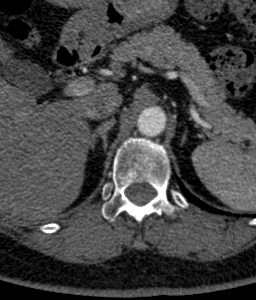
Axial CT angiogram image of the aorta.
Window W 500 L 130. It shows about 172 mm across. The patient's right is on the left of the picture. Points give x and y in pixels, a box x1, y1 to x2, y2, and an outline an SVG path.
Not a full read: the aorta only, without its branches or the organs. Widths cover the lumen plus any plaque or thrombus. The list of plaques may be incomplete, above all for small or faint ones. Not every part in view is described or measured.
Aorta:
Aorta x1=138 y1=107 x2=165 y2=135: single lumen, without aneurysm or stenosis, diameter about 19 mm.
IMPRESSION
No aneurysm, dissection or stenosis here.